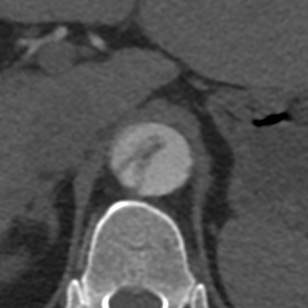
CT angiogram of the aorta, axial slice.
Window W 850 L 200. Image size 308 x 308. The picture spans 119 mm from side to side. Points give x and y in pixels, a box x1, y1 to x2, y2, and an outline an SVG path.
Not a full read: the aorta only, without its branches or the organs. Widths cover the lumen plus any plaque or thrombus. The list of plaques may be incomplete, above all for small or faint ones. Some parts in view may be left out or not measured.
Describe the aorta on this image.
Aorta x1=112 y1=124 x2=189 y2=194: dissected, with a true and a false lumen, diameter about 29 mm. True lumen: (x=129, y=176), on the right posterior side; (x=145, y=144), on the right anterior side. False lumen: (x=166, y=169), near 270 HU.